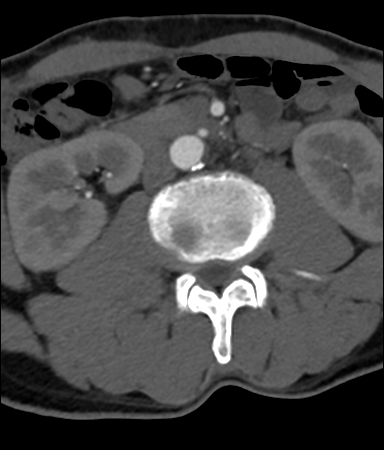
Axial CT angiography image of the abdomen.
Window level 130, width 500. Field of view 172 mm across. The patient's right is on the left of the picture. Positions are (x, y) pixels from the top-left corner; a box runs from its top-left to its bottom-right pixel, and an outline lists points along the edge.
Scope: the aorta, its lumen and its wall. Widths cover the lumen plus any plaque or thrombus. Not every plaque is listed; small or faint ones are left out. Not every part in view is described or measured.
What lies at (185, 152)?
Patent lumen of the abdominal aorta.
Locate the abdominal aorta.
(171, 137)-(207, 167).
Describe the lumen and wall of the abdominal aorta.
Patent lumen: about 240 HU. Non-calcified wall material: (204, 156), on the left side, about 40 HU.
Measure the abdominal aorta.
Measuring 17 by 14 mm.
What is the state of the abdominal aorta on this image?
No aneurysm, dissection or stenosis.